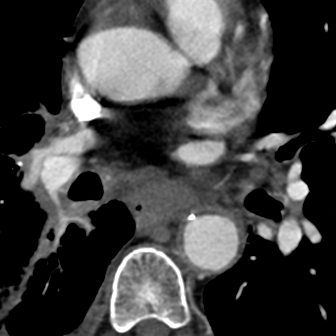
CT angiography of the chest, axial slice.
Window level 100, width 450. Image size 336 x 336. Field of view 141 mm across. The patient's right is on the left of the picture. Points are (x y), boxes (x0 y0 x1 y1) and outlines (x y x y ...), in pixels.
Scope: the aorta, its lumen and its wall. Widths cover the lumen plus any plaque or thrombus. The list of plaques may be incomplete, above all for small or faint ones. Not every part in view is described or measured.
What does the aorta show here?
Proximal ascending aorta (80 17 169 96): borderline calibre; not dissected or narrowed, 39 x 34 mm.
Descending thoracic aorta (178 207 246 275): single lumen, without aneurysm or stenosis, diameter about 29 mm. Contrast-filled lumen: (211 241), about 210 HU. Non-calcified plaque or thrombus: (242 239), nearly circumferential, near 40 HU. Calcified plaque: (191 217), along the right anterior wall.